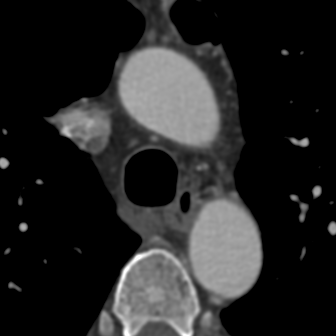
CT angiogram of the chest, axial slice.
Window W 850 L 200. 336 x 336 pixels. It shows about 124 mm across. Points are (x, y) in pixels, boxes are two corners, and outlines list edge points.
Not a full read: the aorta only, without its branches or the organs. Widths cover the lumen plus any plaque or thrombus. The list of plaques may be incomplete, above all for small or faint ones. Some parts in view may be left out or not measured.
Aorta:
Ascending aorta (119, 47)-(217, 145): single lumen, without aneurysm or stenosis, about 29 mm wide, cut at a slant.
Descending aorta (190, 200)-(260, 295): not aneurysmal, dissected or narrowed, about 26 mm wide, cut at a slant.
Conclusion:
No aneurysm, dissection or stenosis here.